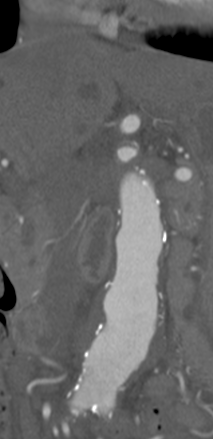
Coronal CT angiogram reformat of the abdominal aorta.
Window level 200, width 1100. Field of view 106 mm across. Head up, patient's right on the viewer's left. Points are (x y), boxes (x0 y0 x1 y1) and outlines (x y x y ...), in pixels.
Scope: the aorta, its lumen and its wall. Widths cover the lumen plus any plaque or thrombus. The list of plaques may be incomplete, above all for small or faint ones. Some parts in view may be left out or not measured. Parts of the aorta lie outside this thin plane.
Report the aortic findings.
Abdominal aorta (112 166 166 284): not aneurysmal, dissected or narrowed, up to about 23 mm wide on this picture. Wall calcification: (157 201); (164 238).
Abdominal aorta (72 281 164 402): aneurysmal dilatation, cut off-center by this plane. Non-calcified wall material: (99 315); (150 356); (158 332). Wall calcification: (77 387); (86 354); (100 326).